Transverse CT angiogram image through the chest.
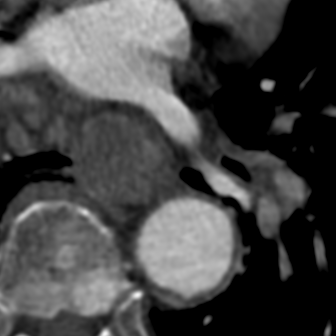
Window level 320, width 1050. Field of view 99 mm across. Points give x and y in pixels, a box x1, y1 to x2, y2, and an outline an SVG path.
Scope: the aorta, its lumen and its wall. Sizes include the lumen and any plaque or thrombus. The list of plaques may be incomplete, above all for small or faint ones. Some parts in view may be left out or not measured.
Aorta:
Descending aorta outline M171 202H202L227 218L229 262L213 285L197 290L160 285L141 259V237L146 225Z: not aneurysmal, dissected or narrowed, 27 x 26 mm.
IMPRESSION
No aneurysm, dissection or stenosis here.